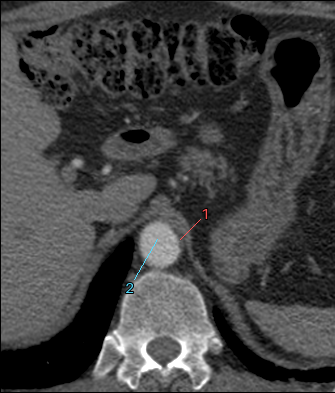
Axial CT angiogram image of the aorta.
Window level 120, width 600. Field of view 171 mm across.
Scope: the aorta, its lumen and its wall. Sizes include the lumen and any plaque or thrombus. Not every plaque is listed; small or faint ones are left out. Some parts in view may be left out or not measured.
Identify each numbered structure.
1. Non-calcified wall material in the aorta.
2. Lumen of the aorta.
No aneurysm, dissection or stenosis here. Atherosclerosis, with non-calcified plaque or thrombus.